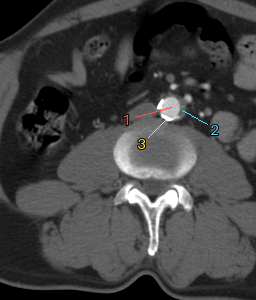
CT angiogram of the abdomen, axial slice.
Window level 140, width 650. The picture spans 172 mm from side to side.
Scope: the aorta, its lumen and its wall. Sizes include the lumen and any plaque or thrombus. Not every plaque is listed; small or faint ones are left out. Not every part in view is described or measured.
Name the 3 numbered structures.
1. Patent lumen of the abdominal aorta.
2. Wall thickening in the abdominal aorta.
3. Wall calcification in the abdominal aorta.
Non-enhancing wall thickening of the abdominal aorta. Calcified plaque.